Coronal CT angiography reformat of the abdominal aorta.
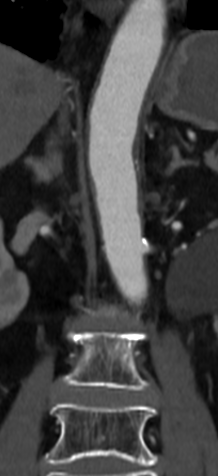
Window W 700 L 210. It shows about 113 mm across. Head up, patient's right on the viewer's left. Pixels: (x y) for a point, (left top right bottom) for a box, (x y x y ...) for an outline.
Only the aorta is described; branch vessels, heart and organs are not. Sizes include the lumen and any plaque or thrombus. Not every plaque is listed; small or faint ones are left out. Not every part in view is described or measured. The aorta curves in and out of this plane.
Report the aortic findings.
Aorta from the descending thoracic part to the abdominal part outline (139 0 159 0 163 23 159 56 142 92 129 145 137 222 140 237 148 244 140 253 144 287 140 297 132 297 118 285 103 251 102 214 93 196 98 192 93 189 97 185 90 164 90 121 112 46): no aneurysm, dissection or stenosis, up to about 23 mm wide on this picture. Wall calcification: (144 241).